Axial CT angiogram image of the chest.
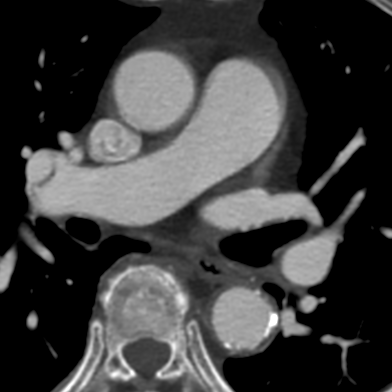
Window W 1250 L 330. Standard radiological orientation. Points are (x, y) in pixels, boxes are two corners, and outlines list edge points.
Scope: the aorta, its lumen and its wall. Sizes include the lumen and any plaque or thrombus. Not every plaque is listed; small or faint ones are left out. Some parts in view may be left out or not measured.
Findings:
Proximal ascending aorta (115, 51)-(192, 128): no aneurysm, dissection or stenosis.
Descending thoracic aorta (209, 281)-(283, 356): no aneurysm, dissection or stenosis. Patent lumen: (239, 316). Non-calcified plaque or thrombus: (243, 353), on the posterior side; outline (236, 281) (258, 281) (260, 285) (254, 289) (231, 287) (231, 283), on the anterior side; (263, 345), on the left posterior side. Wall calcification: (227, 345), along the right posterior wall; (274, 319), along the left wall.
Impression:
No aneurysm, dissection or stenosis here. Atherosclerosis, with calcified and non-calcified wall material.